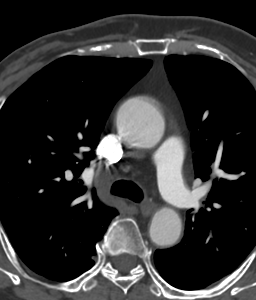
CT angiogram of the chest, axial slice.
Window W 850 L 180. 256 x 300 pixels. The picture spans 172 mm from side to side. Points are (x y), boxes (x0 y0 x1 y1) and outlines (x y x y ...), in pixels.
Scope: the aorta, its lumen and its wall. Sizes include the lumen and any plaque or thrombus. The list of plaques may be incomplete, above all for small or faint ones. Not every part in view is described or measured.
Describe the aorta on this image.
Ascending aorta (116 96 164 148): slightly wide (borderline), with no dissection or stenosis, about 35 mm across. Patent lumen: about 350 HU.
Descending aorta (147 207 183 247): not aneurysmal, dissected or narrowed, 28 x 24 mm. Patent lumen: about 330 HU.